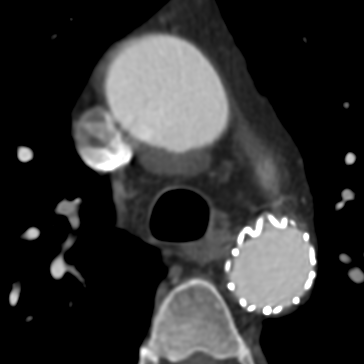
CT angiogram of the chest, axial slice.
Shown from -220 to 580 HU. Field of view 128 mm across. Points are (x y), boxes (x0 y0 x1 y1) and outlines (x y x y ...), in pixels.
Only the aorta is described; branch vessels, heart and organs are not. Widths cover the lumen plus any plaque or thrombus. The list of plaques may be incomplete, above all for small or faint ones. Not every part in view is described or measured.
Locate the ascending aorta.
(106 35 228 150).
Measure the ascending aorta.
Diameter about 41 mm.
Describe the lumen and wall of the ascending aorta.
Lumen: about 360 HU.
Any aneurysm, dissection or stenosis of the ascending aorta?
Mildly dilated; no dissection or stenosis.
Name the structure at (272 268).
Lumen of the descending aorta.
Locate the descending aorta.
(230 226 310 307).
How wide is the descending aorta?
Diameter about 29 mm.
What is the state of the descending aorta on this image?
Not aneurysmal, dissected or narrowed.
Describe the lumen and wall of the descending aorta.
Lumen: about 340 HU. A stent is in place; its struts show as bright spots around the lumen.